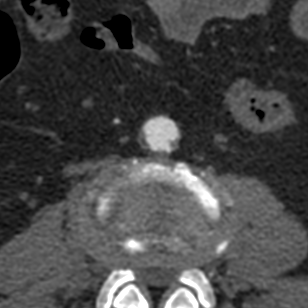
Axial CT angiogram image of the abdomen.
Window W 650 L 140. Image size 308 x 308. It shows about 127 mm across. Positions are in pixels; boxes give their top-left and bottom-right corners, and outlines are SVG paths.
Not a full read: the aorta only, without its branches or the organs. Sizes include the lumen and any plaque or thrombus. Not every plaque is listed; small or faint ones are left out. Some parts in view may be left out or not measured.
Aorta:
Abdominal aorta x1=140 y1=117 x2=176 y2=153: no aneurysm, dissection or stenosis, diameter about 16 mm. Patent lumen: outline M159 117L169 120L176 128L174 139L168 140L167 150L151 147L145 131L146 124Z, about 310 HU. Non-calcified plaque or thrombus: outline M141 126L144 127L147 135L145 138L150 147L164 149L165 153H151L141 145Z, along the right posterior wall.
Impression:
No aneurysm, dissection or stenosis here. Atherosclerosis, with non-calcified plaque or thrombus.